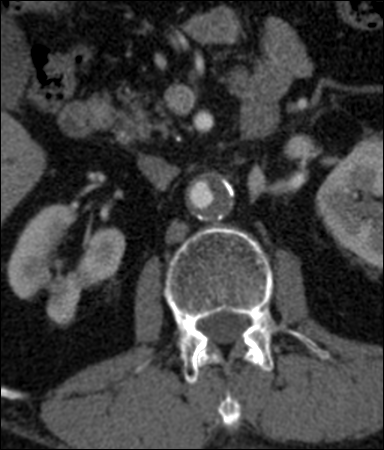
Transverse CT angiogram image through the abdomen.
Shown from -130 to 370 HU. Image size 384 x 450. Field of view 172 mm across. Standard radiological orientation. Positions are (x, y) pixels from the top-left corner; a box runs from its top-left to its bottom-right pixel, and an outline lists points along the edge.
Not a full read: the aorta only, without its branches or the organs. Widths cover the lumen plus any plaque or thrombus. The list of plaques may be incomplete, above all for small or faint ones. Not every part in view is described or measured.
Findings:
Abdominal aorta (186, 176)-(231, 219): luminal narrowing, 21 x 20 mm. Lumen: outline (198, 182) (204, 183) (212, 195) (210, 202) (202, 207) (197, 206) (191, 199) (191, 190), on the right side, 25% of the cross-section. Non-calcified plaque or thrombus: (220, 202), near 30 HU. Calcified plaque: (229, 188), along the left anterior wall.
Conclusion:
Stenosis of the abdominal aorta. Calcified plaque.